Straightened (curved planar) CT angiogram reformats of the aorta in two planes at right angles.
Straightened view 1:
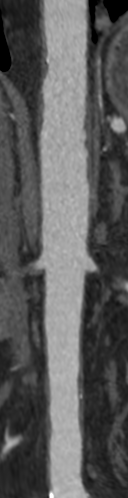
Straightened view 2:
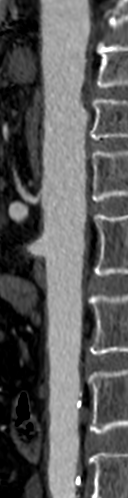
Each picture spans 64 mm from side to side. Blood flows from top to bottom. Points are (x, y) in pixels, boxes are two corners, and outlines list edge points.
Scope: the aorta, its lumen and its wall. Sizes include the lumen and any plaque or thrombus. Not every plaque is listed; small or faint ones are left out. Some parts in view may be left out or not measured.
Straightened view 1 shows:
Aorta from the descending thoracic part to the abdominal part (40, 0)-(88, 497): no aneurysm, dissection or stenosis, up to about 22 mm wide on this picture. Non-calcified wall material: (46, 67). Calcified plaque: (51, 497).
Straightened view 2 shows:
Aorta from the descending thoracic part to the abdominal part (40, 0)-(93, 497): single lumen, without aneurysm or stenosis, greatest width here about 24 mm. Non-calcified wall material: (83, 97); (90, 39). Calcified plaque: (78, 480); (79, 404).
Conclusion:
No aneurysm, dissection or stenosis here. Atherosclerosis, with calcified and non-calcified wall material.